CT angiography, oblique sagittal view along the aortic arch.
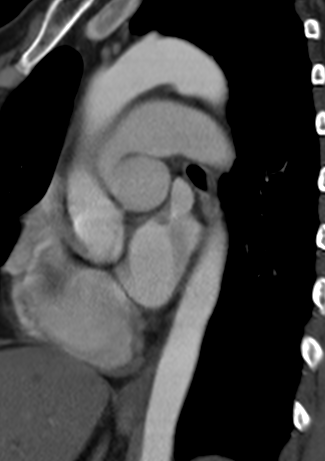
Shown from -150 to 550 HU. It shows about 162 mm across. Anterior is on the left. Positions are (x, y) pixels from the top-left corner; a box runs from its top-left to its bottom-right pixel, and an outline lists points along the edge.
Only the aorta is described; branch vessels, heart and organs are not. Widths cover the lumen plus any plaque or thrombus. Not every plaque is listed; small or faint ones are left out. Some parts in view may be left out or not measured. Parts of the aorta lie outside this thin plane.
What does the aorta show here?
Proximal ascending aorta: (70, 172)-(121, 221)
- finding: normal
- size: only partly in this plane
Aorta from the ascending part to the arch: outline (148, 37) (176, 39) (197, 49) (220, 74) (220, 96) (213, 100) (194, 91) (181, 91) (175, 81) (158, 81) (137, 91) (95, 125) (90, 111) (95, 80)
- finding: normal
- size: greatest width here about 22 mm
Aorta from the descending thoracic part to the diaphragm: outline (209, 242) (214, 242) (214, 248) (217, 249) (216, 293) (212, 295) (210, 309) (200, 327) (193, 364) (173, 419) (167, 460) (142, 460) (147, 417) (160, 362) (172, 338) (176, 315) (188, 293) (187, 289) (210, 251) (208, 248) (213, 245)
- finding: unremarkable
- size: greatest width here about 15 mm